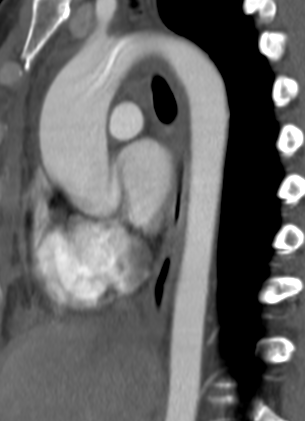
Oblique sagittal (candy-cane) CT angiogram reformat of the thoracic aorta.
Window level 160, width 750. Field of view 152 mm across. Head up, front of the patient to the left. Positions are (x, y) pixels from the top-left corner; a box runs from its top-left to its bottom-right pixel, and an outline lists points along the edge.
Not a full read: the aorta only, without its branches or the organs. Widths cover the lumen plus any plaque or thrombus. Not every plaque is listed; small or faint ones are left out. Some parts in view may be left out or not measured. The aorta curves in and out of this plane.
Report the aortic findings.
Aorta from the ascending part to the diaphragm outline (105, 18) (110, 37) (164, 37) (195, 49) (223, 92) (223, 147) (192, 420) (166, 420) (192, 176) (185, 84) (157, 49) (133, 60) (118, 78) (104, 122) (111, 195) (74, 195) (47, 170) (41, 150) (46, 96): no aneurysm, dissection or stenosis, greatest width here about 32 mm.